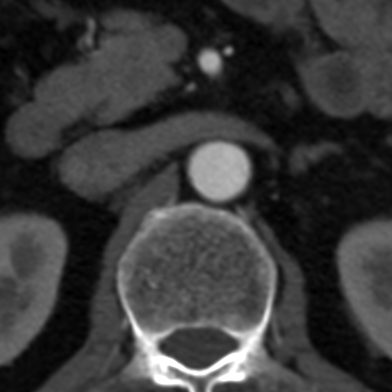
Axial CT angiogram image of the abdomen.
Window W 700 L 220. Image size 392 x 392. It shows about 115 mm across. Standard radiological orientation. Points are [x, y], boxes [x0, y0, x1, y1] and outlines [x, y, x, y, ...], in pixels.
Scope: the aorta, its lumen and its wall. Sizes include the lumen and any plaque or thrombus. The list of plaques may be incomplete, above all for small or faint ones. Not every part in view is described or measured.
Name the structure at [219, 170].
Lumen of the abdominal aorta.
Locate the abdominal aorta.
[189, 143, 249, 201].
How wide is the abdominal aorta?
Measuring 18 by 17 mm.
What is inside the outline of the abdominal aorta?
Lumen: about 340 HU.
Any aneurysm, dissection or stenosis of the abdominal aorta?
Single lumen, without aneurysm or stenosis.